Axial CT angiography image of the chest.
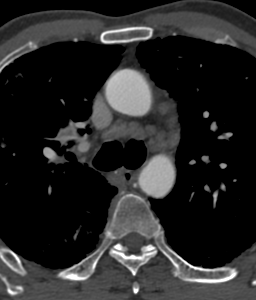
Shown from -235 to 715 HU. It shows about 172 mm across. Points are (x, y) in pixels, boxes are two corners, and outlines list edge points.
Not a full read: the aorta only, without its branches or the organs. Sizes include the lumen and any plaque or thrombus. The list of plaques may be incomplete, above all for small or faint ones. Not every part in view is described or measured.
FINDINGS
Ascending aorta outline (123, 69) (130, 69) (138, 72) (148, 84) (151, 102) (148, 110) (141, 115) (131, 115) (118, 111) (114, 109) (106, 99) (106, 82) (114, 72): single lumen, without aneurysm or stenosis, 34 x 29 mm.
Descending aorta outline (157, 155) (166, 156) (170, 160) (174, 171) (173, 182) (168, 191) (162, 196) (147, 194) (138, 183) (141, 171) (148, 162): unremarkable, short axis about 23 mm (oblique cut).
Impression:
No aneurysm, dissection or stenosis here.